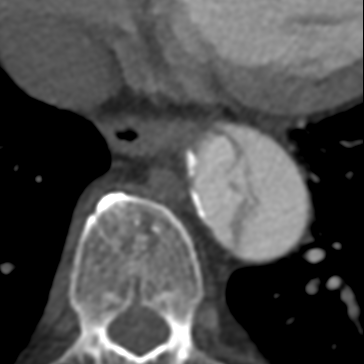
Axial CT angiography image of the chest.
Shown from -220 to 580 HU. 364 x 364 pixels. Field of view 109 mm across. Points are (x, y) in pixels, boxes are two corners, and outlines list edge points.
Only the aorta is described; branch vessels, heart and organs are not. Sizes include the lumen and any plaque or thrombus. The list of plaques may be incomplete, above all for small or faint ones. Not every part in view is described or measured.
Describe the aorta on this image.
[{"segment": "descending thoracic aorta", "location": "(183, 127)-(305, 258)", "finding": "dissected, with a true and a false lumen", "size": "short axis about 33 mm (oblique cut)", "true lumen": "outline (212, 136) (224, 136) (229, 141) (235, 156) (233, 163) (244, 158) (248, 166) (242, 172) (251, 177) (247, 183) (249, 196) (242, 199) (229, 221) (229, 245) (203, 221) (203, 205) (193, 189) (196, 157) (201, 145), on the right side", "false lumen": "(278, 213), on the left side, near 290 HU", "wall calcification": "(191, 158), on the right anterior side; (195, 197), on the right side"}]